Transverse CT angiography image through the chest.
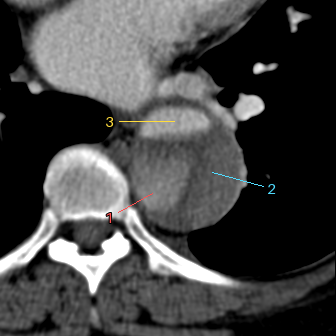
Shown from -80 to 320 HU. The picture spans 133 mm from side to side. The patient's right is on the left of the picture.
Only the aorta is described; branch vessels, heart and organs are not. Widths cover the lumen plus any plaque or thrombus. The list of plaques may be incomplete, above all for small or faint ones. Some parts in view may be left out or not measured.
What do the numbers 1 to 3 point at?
1. False lumen of the descending thoracic aorta.
2. Non-calcified plaque or thrombus in the descending thoracic aorta.
3. True lumen of the descending thoracic aorta.
Dissection of the descending thoracic aorta.